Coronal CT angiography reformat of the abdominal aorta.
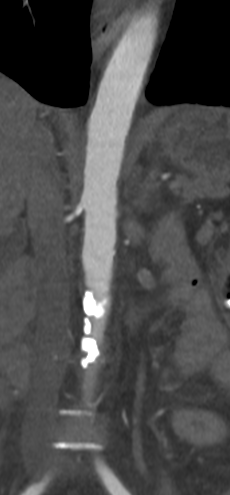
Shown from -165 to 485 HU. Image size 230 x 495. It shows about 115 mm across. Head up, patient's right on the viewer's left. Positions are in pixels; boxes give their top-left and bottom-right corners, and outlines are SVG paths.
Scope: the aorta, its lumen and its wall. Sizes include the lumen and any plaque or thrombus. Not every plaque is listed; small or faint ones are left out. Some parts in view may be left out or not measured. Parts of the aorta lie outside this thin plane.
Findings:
Aorta from the descending thoracic part to the abdominal part outline M143 11H160L154 46L160 49L124 140L103 362L96 390L87 393L76 366L82 356L80 294L87 286L80 209L85 135L108 51Z: no aneurysm, dissection or stenosis, up to about 21 mm wide on this picture. Lumen: (x=114, y=110). Non-calcified plaque or thrombus: (x=92, y=376); (x=103, y=340). Wall calcification: (x=87, y=306).
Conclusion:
No aneurysm, dissection or stenosis here. Atherosclerosis, with calcified plaque and non-calcified plaque or thrombus.